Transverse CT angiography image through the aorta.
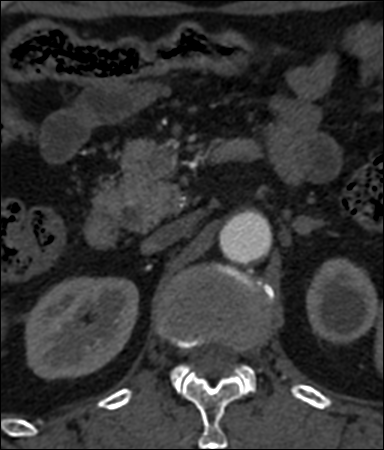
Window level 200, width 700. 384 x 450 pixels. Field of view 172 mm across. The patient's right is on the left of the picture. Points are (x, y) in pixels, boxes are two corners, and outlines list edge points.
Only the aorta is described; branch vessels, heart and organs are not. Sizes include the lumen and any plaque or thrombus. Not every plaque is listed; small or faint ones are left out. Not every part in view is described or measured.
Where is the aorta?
(221, 215)-(269, 261).
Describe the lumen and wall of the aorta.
Contrast-filled lumen: about 280 HU.
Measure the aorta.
About 21 mm across.
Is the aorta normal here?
No aneurysm, dissection or stenosis.